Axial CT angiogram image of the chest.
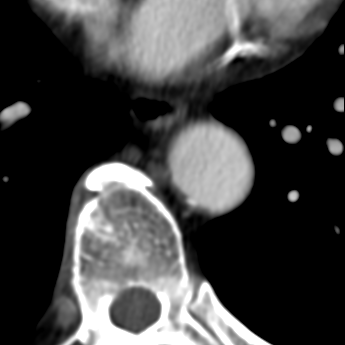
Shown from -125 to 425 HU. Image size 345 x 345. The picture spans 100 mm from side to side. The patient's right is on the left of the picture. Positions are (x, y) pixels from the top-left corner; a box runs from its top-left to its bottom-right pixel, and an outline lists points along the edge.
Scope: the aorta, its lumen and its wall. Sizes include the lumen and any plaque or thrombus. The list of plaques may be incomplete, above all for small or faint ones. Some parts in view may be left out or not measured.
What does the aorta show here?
Descending aorta: outline (196, 124) (220, 124) (250, 154) (252, 176) (248, 189) (231, 208) (219, 213) (204, 213) (187, 206) (170, 177) (170, 150) (175, 140)
- finding: no aneurysm, dissection or stenosis
- size: diameter about 25 mm
- contrast-filled lumen: about 280 HU